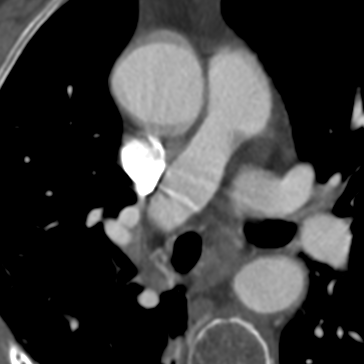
CT angiography of the chest, axial slice.
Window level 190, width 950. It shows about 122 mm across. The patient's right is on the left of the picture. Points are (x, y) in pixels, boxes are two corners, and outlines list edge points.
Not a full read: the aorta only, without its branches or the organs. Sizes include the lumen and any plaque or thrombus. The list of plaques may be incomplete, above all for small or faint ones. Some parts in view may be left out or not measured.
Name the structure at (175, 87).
Patent lumen of the proximal ascending aorta.
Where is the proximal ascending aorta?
(113, 44)-(202, 123).
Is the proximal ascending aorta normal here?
Not aneurysmal, dissected or narrowed.
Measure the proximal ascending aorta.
Diameter about 29 mm.
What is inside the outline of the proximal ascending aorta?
Patent lumen: about 370 HU.
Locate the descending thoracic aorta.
(235, 260)-(300, 312).
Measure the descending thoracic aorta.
Short axis about 17 mm (oblique cut).
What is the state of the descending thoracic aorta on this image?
Single lumen, without aneurysm or stenosis.
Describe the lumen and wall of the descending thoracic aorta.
Patent lumen: about 340 HU.